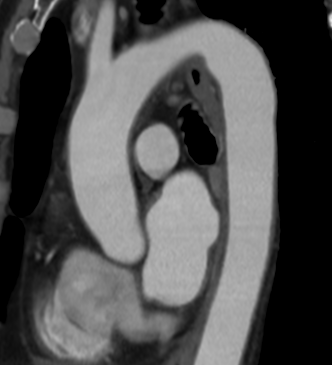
Oblique sagittal (candy-cane) CT angiography reformat of the thoracic aorta.
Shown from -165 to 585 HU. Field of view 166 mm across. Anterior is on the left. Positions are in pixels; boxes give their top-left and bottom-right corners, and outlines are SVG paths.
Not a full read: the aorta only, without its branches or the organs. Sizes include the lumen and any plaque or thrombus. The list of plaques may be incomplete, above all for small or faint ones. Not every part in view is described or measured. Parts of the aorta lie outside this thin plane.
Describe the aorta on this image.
Aorta from the ascending part to the diaphragm outline M199 24L227 27L255 47L272 92L266 251L236 364H195L231 228L224 92L207 58L199 51L180 56L133 114L124 145L132 221H87L71 167V128L90 73L135 47Z: not aneurysmal, dissected or narrowed, greatest width here about 28 mm.